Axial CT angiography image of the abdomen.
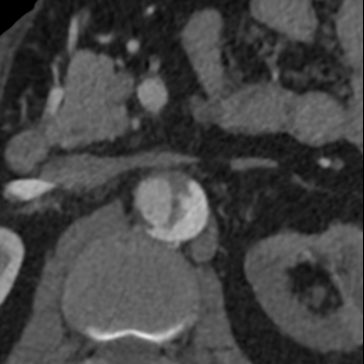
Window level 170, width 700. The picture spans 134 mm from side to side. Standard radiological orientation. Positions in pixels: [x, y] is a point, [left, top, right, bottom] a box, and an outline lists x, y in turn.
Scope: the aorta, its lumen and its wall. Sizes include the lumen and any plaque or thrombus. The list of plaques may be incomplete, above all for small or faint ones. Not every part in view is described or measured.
FINDINGS
Abdominal aorta outline [162, 171, 180, 171, 188, 175, 201, 188, 206, 201, 206, 219, 201, 230, 179, 243, 153, 236, 138, 205, 140, 186]: dissected, with a true and a false lumen, 28 x 24 mm. True lumen: outline [153, 179, 168, 182, 170, 188, 170, 212, 166, 221, 149, 221, 138, 205, 140, 186], along the right wall, near 200 HU. False lumen: outline [191, 181, 201, 188, 206, 201, 206, 219, 201, 230, 177, 243, 153, 236, 150, 231, 154, 222, 163, 222, 166, 228, 171, 228, 178, 219, 182, 201, 179, 196, 191, 195, 187, 186], along the left posterior wall, about 280 HU. Non-calcified plaque or thrombus: outline [162, 171, 180, 171, 191, 178, 186, 183, 189, 193, 180, 192, 177, 195, 179, 212, 171, 227, 166, 226, 171, 212, 171, 188, 168, 181, 157, 178], on the anterior side, near 70 HU.
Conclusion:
Dissection of the abdominal aorta.